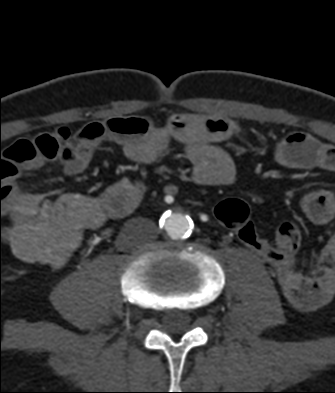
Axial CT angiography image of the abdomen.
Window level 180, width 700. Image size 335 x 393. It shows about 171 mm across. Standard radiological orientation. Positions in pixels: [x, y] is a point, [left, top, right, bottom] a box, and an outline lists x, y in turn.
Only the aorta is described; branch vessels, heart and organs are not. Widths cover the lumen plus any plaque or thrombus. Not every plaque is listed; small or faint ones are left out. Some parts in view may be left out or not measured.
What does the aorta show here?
Abdominal aorta [159, 208, 193, 239]: not aneurysmal, dissected or narrowed, 18 x 16 mm. Lumen: outline [173, 211, 183, 215, 188, 223, 177, 239, 173, 239, 167, 231, 162, 229, 165, 220, 172, 215]. Non-calcified wall material: [180, 211], on the anterior side. Calcified plaque: [161, 221], on the right anterior side; [188, 233], along the left wall.